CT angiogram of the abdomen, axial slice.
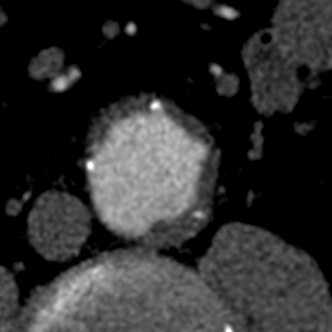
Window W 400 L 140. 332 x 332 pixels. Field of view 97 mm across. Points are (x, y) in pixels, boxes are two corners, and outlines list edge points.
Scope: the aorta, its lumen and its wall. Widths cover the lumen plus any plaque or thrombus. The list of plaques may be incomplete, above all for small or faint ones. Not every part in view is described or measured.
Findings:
Abdominal aorta (83, 87)-(217, 247): aneurysm, measuring 47 by 37 mm. Contrast-filled lumen: (145, 170). Non-calcified wall material: outline (134, 94) (148, 94) (152, 100) (144, 103) (142, 112) (117, 121) (102, 146) (90, 146) (99, 115) (111, 103), on the right anterior side; outline (165, 102) (208, 138) (215, 152) (217, 176) (201, 226) (175, 245) (152, 247) (129, 238) (129, 232) (141, 234) (155, 220) (173, 218) (189, 207) (200, 161) (207, 152) (163, 113), along the left posterior wall. Wall calcification: (154, 105), on the anterior side.
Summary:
Aneurysm of the abdominal aorta. Calcified plaque and non-calcified plaque or thrombus.